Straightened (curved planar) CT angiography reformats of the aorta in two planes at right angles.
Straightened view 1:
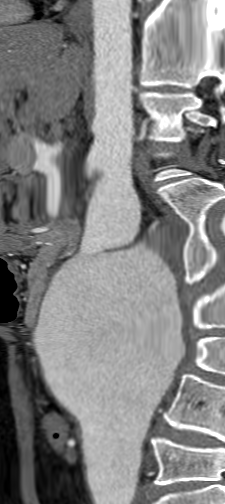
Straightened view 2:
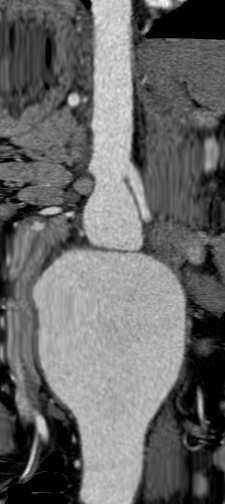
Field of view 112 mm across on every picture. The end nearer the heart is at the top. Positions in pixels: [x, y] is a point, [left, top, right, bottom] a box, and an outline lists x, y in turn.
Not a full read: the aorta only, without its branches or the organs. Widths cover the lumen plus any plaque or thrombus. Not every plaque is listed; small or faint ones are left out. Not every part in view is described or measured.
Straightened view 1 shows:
Aorta from the descending thoracic part to the abdominal part [83, 0, 140, 249]: mild dilatation in the abdominal part, up to about 26 mm wide on this picture.
Abdominal aorta [32, 232, 189, 503]: aneurysmal dilatation, greatest width here about 72 mm.
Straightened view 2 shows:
Aorta from the descending thoracic part to the abdominal part [82, 0, 142, 250]: mildly dilated in the abdominal part, up to about 28 mm wide on this picture.
Abdominal aorta [33, 240, 189, 503]: aneurysmal dilatation, up to about 74 mm wide on this picture.
Conclusion:
Mild dilatation of the abdominal aorta. Aneurysm of the abdominal aorta.